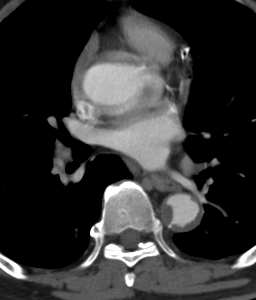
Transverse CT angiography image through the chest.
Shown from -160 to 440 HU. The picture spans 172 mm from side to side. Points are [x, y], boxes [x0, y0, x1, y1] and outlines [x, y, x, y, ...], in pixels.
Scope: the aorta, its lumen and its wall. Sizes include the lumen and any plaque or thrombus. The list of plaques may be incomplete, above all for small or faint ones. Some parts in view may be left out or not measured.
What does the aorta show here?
Ascending aorta [83, 63, 158, 108]: no aneurysm, dissection or stenosis, about 31 mm wide, cut at a slant.
Descending aorta [161, 191, 201, 231]: single lumen, without aneurysm or stenosis, 27 x 27 mm. Contrast-filled lumen: outline [180, 194, 189, 196, 198, 208, 193, 219, 182, 226, 171, 222, 174, 213, 173, 207, 167, 203, 170, 197]. Non-calcified wall material: [167, 212], around most of the circumference.